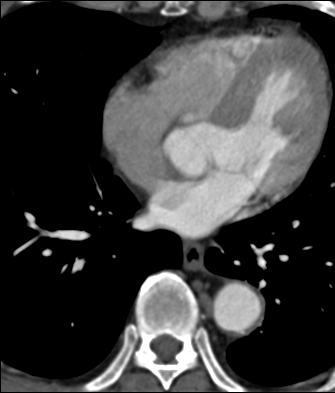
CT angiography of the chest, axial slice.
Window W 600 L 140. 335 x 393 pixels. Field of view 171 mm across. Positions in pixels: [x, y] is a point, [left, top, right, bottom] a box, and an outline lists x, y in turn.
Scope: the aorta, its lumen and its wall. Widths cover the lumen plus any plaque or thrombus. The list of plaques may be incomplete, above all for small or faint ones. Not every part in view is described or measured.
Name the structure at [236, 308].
Contrast-filled lumen of the descending aorta.
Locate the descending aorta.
[216, 286, 258, 330].
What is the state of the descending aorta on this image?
No aneurysm, dissection or stenosis.
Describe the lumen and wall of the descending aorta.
Contrast-filled lumen: about 280 HU.
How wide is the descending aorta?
Measuring 23 by 22 mm.